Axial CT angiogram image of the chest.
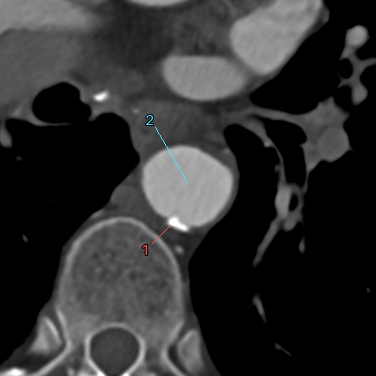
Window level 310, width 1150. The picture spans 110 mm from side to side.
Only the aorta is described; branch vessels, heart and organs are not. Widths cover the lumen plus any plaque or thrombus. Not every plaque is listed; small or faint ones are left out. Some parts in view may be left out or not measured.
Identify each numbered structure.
1. Wall calcification in the descending aorta.
2. Lumen of the descending aorta.
No aneurysm, dissection or stenosis here. Aortic wall calcification.